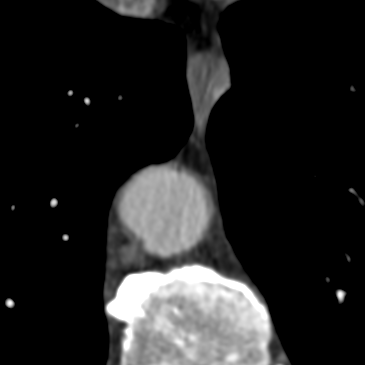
CT angiography of the chest, axial slice.
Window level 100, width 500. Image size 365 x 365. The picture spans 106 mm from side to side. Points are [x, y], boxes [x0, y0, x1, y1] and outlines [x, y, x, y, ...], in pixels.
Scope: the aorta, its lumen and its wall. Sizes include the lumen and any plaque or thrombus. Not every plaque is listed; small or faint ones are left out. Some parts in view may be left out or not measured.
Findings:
Descending aorta [119, 162, 217, 260]: not aneurysmal, dissected or narrowed, diameter about 29 mm. Patent lumen: outline [152, 166, 184, 171, 203, 189, 208, 222, 187, 250, 177, 252, 170, 248, 163, 253, 150, 253, 119, 213, 124, 190, 136, 175]. Non-calcified plaque or thrombus: [136, 241], on the right posterior side; outline [170, 162, 191, 166, 215, 192, 215, 229, 199, 250, 192, 246, 209, 222, 207, 197, 191, 174, 171, 168], along the left wall.
IMPRESSION
No aneurysm, dissection or stenosis here. Atherosclerosis, with non-calcified plaque or thrombus.